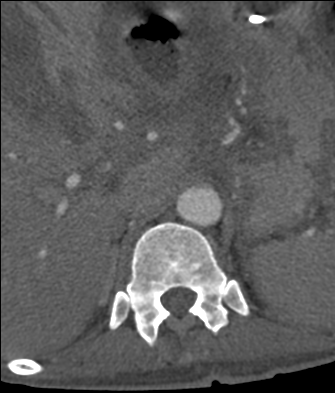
CT angiogram of the aorta, axial slice.
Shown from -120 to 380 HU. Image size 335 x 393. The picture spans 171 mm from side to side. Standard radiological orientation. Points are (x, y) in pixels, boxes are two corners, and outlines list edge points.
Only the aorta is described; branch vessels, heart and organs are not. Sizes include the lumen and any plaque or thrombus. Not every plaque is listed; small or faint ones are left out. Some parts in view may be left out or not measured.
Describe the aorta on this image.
Aorta (178, 189)-(220, 224): single lumen, without aneurysm or stenosis, measuring 23 by 18 mm. Contrast-filled lumen: near 190 HU.